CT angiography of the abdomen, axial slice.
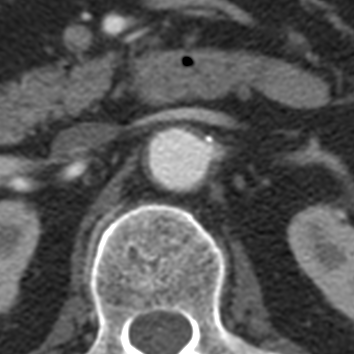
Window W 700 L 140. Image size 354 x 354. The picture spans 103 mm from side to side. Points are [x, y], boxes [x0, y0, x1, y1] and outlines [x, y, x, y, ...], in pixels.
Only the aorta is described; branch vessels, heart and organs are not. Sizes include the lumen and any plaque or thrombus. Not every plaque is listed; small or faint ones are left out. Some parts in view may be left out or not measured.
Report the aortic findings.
Abdominal aorta: [147, 130, 212, 189]
- finding: single lumen, without aneurysm or stenosis
- size: 20 x 18 mm
- lumen: near 320 HU
- calcified plaque: [209, 139], on the left anterior side